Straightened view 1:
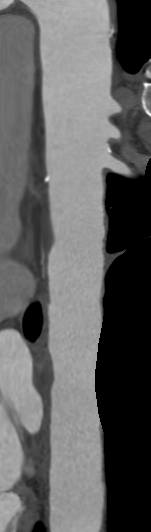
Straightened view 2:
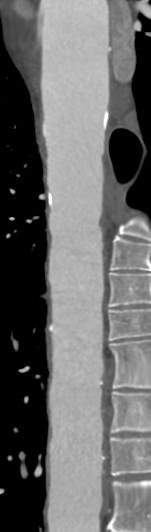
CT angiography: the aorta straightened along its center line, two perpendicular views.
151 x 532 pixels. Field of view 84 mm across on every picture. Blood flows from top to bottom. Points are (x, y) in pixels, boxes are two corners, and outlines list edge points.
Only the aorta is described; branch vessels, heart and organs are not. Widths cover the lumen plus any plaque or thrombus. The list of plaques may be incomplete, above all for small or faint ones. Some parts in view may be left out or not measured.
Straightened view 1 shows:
Aorta from the ascending part to the descending thoracic part: (23, 0)-(117, 531)
- finding: wider than usual in the arch
- size: up to about 38 mm wide on this picture
- calcified plaque: (47, 179); (108, 150)
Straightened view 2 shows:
Aorta from the ascending part to the descending thoracic part: (39, 0)-(113, 531)
- finding: mildly dilated in the arch
- size: greatest width here about 37 mm
- calcified plaque: (45, 132); (50, 201); (106, 117)
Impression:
Mild dilatation of the aortic arch. Aortic wall calcification.